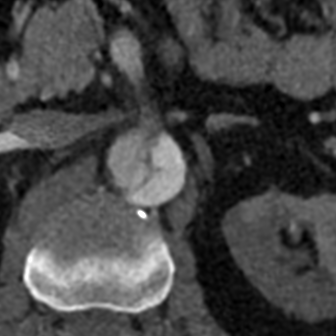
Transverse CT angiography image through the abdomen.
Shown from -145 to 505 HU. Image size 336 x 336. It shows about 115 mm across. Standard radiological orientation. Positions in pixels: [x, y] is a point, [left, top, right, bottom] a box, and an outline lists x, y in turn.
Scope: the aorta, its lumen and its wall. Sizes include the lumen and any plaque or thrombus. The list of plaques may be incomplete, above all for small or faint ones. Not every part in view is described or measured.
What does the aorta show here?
Abdominal aorta: [110, 136, 183, 208]
- finding: dissection
- size: measuring 26 by 24 mm
- true lumen: [127, 167], along the right wall, near 190 HU
- false lumen: outline [159, 136, 169, 138, 179, 148, 183, 160, 183, 184, 171, 198, 159, 204, 132, 204, 127, 199, 129, 190, 146, 183, 155, 169, 155, 146], on the left posterior side, about 280 HU